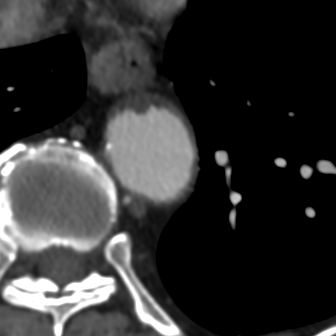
Axial CT angiogram image of the chest.
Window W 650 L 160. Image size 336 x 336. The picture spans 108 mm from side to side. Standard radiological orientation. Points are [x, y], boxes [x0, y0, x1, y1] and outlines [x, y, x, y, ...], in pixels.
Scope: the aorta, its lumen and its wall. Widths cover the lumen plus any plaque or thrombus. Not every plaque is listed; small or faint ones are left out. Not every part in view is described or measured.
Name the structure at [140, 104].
Non-calcified wall material in the descending thoracic aorta.
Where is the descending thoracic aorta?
[104, 95, 192, 200].
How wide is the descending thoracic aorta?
About 27 mm wide, cut at a slant.
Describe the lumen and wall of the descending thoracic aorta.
Lumen: about 240 HU. Non-calcified wall material: outline [135, 95, 159, 97, 168, 108, 157, 109, 152, 104, 146, 113, 114, 113, 125, 99], on the anterior side. Calcified plaque: [109, 146], on the right side.
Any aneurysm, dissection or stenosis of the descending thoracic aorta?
Not aneurysmal, dissected or narrowed.